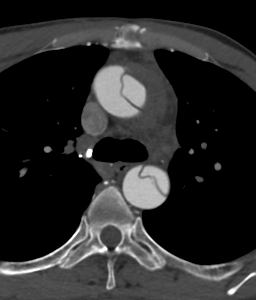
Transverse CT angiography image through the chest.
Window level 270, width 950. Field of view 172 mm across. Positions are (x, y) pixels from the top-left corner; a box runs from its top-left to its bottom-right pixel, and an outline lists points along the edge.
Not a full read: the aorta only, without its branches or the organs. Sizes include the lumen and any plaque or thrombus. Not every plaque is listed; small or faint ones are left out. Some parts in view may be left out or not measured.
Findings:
Ascending aorta outline (109, 66) (120, 66) (127, 71) (144, 69) (153, 73) (160, 80) (164, 89) (164, 106) (159, 120) (152, 127) (143, 131) (129, 130) (123, 127) (115, 117) (101, 105) (94, 89) (94, 80) (102, 69): dissected, with a true and a false lumen, short axis about 40 mm (oblique cut). True lumen: outline (124, 75) (132, 77) (144, 87) (145, 98) (141, 106) (134, 104) (124, 93) (122, 89) (122, 77), about 460 HU. False lumen: (109, 89), on the right side, near 460 HU. Non-calcified plaque or thrombus: (151, 110), on the left side.
Descending aorta outline (137, 166) (153, 166) (165, 173) (168, 180) (168, 189) (164, 200) (160, 204) (154, 207) (142, 208) (130, 203) (125, 197) (123, 193) (125, 176) (132, 168): dissected, with a true and a false lumen, 31 x 29 mm. True lumen: outline (145, 166) (153, 166) (165, 173) (168, 180) (168, 189) (165, 194) (157, 188) (151, 175) (140, 175), along the left anterior wall. False lumen: outline (137, 166) (141, 167) (138, 170) (138, 176) (140, 178) (150, 176) (156, 188) (165, 197) (160, 204) (154, 207) (142, 208) (130, 203) (125, 197) (123, 193) (125, 176) (132, 168), on the right posterior side, near 490 HU.
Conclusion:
Dissection of the ascending aorta and descending aorta. Stanford type A dissection, since it involves the ascending aorta.